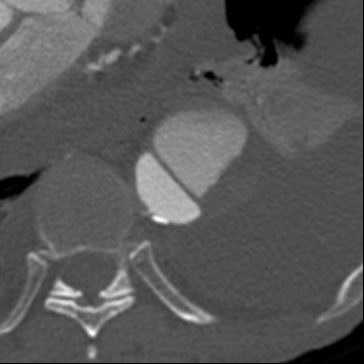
Transverse CT angiography image through the chest.
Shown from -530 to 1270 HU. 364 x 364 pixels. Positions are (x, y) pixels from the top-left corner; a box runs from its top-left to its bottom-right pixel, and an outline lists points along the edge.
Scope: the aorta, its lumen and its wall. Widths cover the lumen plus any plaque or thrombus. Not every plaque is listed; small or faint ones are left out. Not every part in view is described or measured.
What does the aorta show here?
Descending aorta outline (193, 101) (216, 103) (230, 110) (251, 131) (260, 154) (258, 177) (251, 191) (225, 210) (206, 212) (189, 223) (159, 226) (137, 202) (135, 163) (149, 147) (158, 122) (170, 110): dissection. True lumen: (158, 188), on the right posterior side. False lumen: outline (190, 110) (232, 115) (246, 128) (239, 154) (228, 161) (217, 181) (201, 197) (185, 188) (153, 145) (158, 126) (177, 112), on the anterior side, about 440 HU. Non-calcified plaque or thrombus: outline (193, 101) (216, 103) (218, 108) (214, 111) (178, 110) (179, 105), on the anterior side; outline (248, 134) (253, 135) (260, 154) (258, 177) (251, 191) (225, 210) (202, 213) (198, 200) (218, 181) (229, 161) (240, 155), on the left side. Calcified plaque: (159, 219), along the right posterior wall.